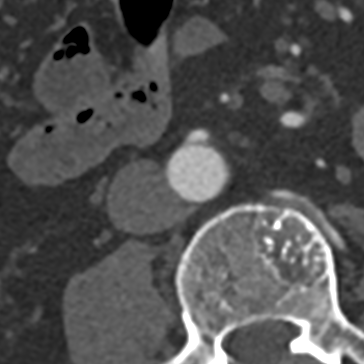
CT angiogram of the abdomen, axial slice.
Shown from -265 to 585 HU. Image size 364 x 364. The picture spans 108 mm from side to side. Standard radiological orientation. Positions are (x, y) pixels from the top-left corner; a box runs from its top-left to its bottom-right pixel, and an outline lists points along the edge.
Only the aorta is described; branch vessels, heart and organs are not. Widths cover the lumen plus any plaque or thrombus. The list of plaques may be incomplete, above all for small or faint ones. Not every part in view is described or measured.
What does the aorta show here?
[{"segment": "abdominal aorta", "location": "(169, 147)-(222, 198)", "finding": "single lumen, without aneurysm or stenosis", "size": "diameter about 16 mm"}]